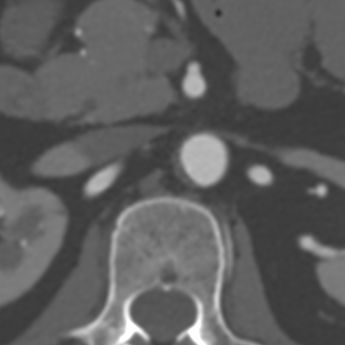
Axial CT angiogram image of the abdomen.
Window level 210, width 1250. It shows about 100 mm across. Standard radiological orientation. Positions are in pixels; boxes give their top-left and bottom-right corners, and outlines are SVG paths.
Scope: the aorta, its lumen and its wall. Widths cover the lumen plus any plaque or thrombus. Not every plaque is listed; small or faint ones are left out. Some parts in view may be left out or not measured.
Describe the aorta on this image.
[{"segment": "abdominal aorta", "location": "x1=173 y1=132 x2=228 y2=184", "finding": "no aneurysm, dissection or stenosis", "size": "measuring 16 by 15 mm"}]